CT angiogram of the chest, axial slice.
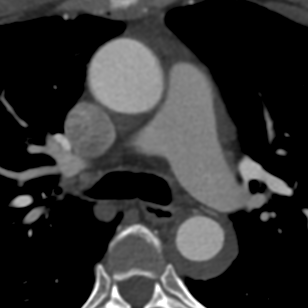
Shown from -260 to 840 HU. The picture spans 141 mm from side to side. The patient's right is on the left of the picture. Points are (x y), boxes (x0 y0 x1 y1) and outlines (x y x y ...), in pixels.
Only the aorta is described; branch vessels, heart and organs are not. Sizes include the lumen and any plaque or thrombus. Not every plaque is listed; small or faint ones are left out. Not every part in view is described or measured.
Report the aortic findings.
Ascending aorta outline (118 38 131 38 142 43 158 59 163 81 161 97 150 109 143 112 116 112 100 103 90 90 88 70 93 57 103 46): borderline in width, below aneurysm size; no dissection or stenosis, measuring 36 by 34 mm.
Descending thoracic aorta outline (198 208 213 209 222 214 234 227 237 238 237 246 231 260 217 273 207 276 199 276 184 270 172 257 169 246 170 232 175 222 183 214): non-enhancing thickening of the wall, about 31 mm across. Contrast-filled lumen: outline (195 215 210 218 217 222 223 231 219 251 201 261 184 257 176 246 179 226), taking 50% of the vessel's area. Wall thickening: (217 262), around most of the circumference.